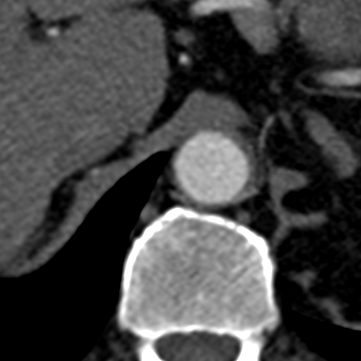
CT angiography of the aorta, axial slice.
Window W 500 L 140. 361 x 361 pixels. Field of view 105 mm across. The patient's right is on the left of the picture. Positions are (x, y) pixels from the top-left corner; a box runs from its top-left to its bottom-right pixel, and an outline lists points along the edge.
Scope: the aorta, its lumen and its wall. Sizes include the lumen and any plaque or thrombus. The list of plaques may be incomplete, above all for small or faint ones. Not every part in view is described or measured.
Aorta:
Aorta (177, 131)-(247, 202): not aneurysmal, dissected or narrowed, measuring 21 by 20 mm.
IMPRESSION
No aneurysm, dissection or stenosis here.